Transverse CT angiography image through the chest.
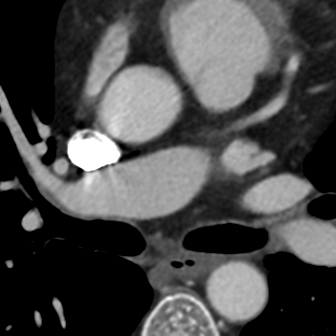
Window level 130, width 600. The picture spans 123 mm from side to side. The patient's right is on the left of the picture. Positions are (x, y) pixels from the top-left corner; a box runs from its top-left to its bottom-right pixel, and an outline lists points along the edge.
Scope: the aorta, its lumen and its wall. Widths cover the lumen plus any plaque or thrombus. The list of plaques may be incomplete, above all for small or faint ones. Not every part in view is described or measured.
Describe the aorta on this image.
Ascending aorta: (103, 71)-(175, 141)
- finding: normal
- size: about 26 mm across
- contrast-filled lumen: near 260 HU
Descending thoracic aorta: (209, 263)-(264, 318)
- finding: unremarkable
- size: 21 x 20 mm
- contrast-filled lumen: near 260 HU